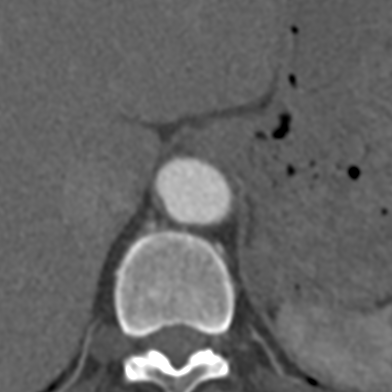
CT angiography of the chest, axial slice.
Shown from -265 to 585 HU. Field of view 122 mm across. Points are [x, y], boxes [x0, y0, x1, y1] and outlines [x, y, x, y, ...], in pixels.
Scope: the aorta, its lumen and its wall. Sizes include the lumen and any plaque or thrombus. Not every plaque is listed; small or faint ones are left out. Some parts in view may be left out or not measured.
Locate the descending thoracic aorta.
[153, 159, 228, 223].
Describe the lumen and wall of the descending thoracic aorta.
Lumen: near 330 HU.
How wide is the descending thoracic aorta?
About 20 mm wide, cut at a slant.
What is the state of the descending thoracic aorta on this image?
No aneurysm, dissection or stenosis.